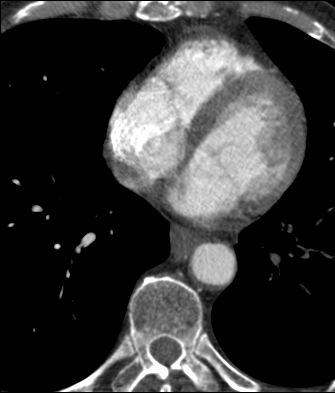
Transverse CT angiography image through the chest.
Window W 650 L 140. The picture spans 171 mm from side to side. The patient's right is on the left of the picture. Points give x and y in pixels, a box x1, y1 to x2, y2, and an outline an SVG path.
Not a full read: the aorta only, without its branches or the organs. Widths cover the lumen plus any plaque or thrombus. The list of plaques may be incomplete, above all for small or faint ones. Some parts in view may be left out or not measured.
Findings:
Descending aorta x1=193 y1=244 x2=233 y2=283: single lumen, without aneurysm or stenosis, about 21 mm across. Lumen: near 300 HU.
Conclusion:
No aneurysm, dissection or stenosis here.